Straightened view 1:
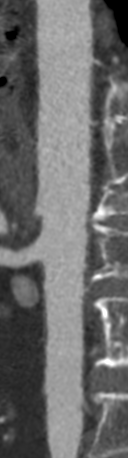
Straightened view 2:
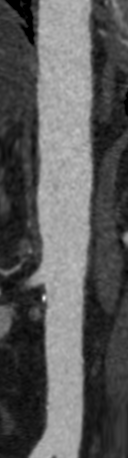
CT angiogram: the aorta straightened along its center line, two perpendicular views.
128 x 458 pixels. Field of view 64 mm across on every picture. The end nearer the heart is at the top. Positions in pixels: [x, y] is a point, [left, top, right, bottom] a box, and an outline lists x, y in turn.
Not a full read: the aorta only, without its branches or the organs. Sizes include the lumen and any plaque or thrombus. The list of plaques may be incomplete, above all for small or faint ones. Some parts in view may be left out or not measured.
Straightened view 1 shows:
Aorta from the descending thoracic part to the abdominal part [35, 0, 92, 457]: wider than usual in the abdominal part, up to about 28 mm wide on this picture.
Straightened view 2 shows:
Aorta from the descending thoracic part to the abdominal part [35, 0, 92, 457]: mild dilatation in the abdominal part, greatest width here about 26 mm. Wall calcification: [44, 298].
Conclusion:
Mild dilatation of the abdominal aorta. Atherosclerosis, with calcified plaque.